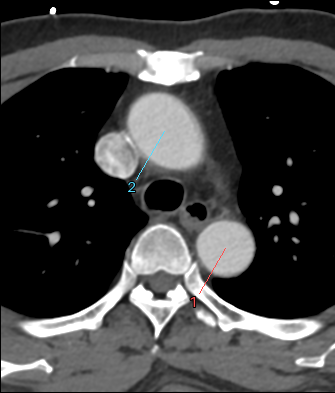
Transverse CT angiography image through the chest.
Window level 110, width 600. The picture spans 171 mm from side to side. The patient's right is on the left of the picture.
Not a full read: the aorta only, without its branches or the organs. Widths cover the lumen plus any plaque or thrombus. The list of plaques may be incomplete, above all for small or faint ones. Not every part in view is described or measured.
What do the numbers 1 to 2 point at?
1. Patent lumen of the descending thoracic aorta.
2. Patent lumen of the ascending aorta.
No aneurysm, dissection or stenosis here.